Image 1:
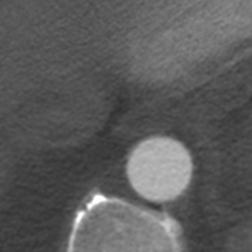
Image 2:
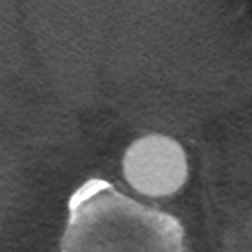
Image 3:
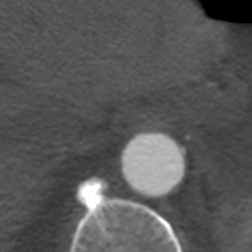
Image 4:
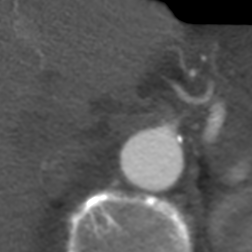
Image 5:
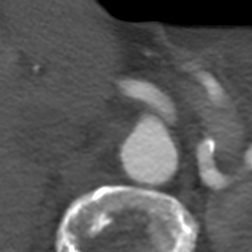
Consecutive axial CT angiography images running from head to feet.
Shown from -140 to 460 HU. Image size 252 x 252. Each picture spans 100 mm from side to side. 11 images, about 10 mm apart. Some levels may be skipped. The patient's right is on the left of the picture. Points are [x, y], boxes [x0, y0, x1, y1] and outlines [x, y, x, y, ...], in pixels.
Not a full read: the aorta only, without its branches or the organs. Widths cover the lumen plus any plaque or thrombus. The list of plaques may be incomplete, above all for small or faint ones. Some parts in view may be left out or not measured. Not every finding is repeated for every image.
Image 1. Aorta [127, 137, 190, 200]: not aneurysmal, dissected or narrowed, diameter about 26 mm.
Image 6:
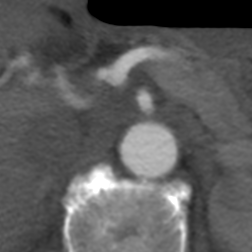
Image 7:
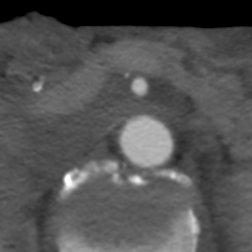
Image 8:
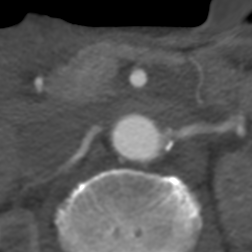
Image 8. Abdominal aorta [113, 115, 163, 160]: no aneurysm, dissection or stenosis, 20 x 17 mm.
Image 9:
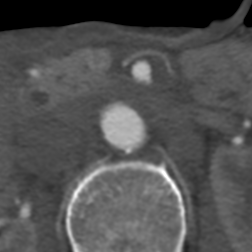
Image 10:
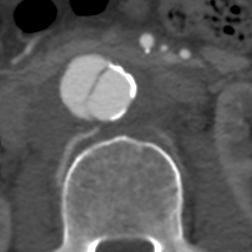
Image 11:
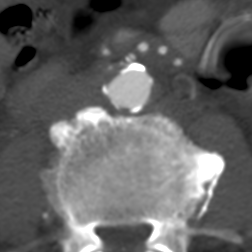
Image 10. Abdominal aorta [61, 56, 134, 119]: dissected, with a true and a false lumen, measuring 30 by 25 mm. True lumen: [109, 94], on the left posterior side. False lumen: [78, 80], on the right side, near 280 HU. Wall calcification: [118, 115], along the left posterior wall; [131, 81], on the left side.
Summary:
Dissection of the abdominal aorta, seen on image 10, widest on image 10 (short axis about 25 mm). Mild dilatation of the aorta, seen on image 4. Calcified and non-calcified wall material.